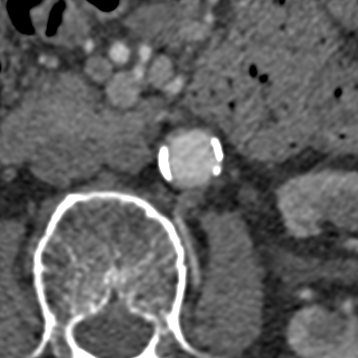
CT angiogram of the abdomen, axial slice.
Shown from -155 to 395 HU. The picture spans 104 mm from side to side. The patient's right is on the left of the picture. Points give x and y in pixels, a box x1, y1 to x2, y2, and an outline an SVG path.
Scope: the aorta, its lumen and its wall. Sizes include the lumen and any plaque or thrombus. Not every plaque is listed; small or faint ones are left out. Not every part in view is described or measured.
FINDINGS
Abdominal aorta x1=158 y1=127 x2=221 y2=182: single lumen, without aneurysm or stenosis, measuring 19 by 16 mm. Contrast-filled lumen: (x=191, y=158), near 220 HU. Calcified plaque: (x=163, y=164), on the right side; (x=219, y=154), along the left wall.
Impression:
No aneurysm, dissection or stenosis here. Atherosclerosis, with aortic wall calcification.